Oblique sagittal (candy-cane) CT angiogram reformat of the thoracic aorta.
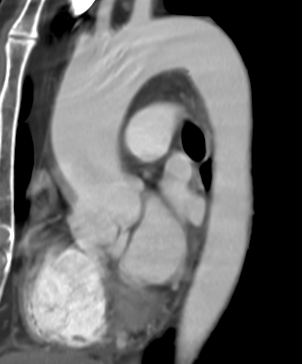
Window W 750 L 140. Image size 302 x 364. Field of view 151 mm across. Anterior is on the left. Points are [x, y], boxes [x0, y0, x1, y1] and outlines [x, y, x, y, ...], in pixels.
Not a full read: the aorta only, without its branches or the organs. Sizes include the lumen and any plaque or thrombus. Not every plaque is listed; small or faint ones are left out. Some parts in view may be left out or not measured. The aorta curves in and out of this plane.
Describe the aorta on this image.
Aorta from the ascending part to the descending thoracic part outline [145, 15, 212, 25, 233, 48, 247, 88, 242, 254, 216, 324, 191, 351, 184, 348, 184, 326, 176, 314, 179, 303, 188, 301, 204, 256, 217, 162, 213, 123, 188, 70, 161, 69, 133, 93, 116, 135, 123, 174, 63, 174, 52, 140, 57, 96, 73, 56]: slightly wide in the ascending part (borderline), with no dissection or stenosis, up to about 35 mm wide on this picture. Non-calcified wall material: [180, 318], near 40 HU.